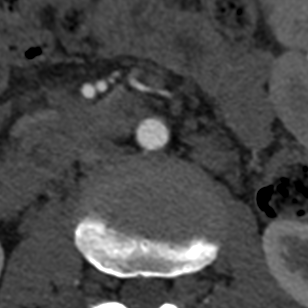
Axial CT angiogram image of the abdomen.
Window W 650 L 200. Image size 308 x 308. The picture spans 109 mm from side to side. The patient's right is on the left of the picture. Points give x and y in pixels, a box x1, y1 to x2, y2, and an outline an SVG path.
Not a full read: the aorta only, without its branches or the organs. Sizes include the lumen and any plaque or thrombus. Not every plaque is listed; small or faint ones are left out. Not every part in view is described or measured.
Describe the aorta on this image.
Abdominal aorta: x1=136 y1=117 x2=168 y2=149
- finding: no aneurysm, dissection or stenosis
- size: about 12 mm across
- lumen: near 320 HU